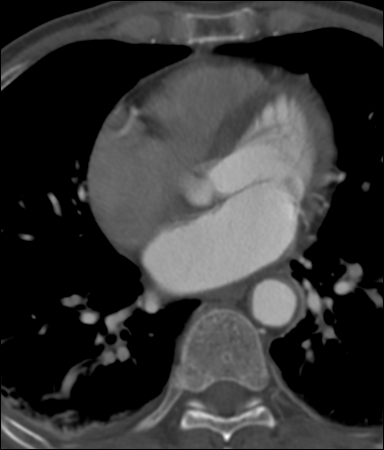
Transverse CT angiography image through the chest.
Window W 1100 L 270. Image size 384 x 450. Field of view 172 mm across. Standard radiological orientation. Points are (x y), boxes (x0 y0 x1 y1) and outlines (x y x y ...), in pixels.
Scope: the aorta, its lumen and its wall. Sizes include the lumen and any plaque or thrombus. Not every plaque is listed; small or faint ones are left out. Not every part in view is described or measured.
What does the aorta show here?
Descending aorta outline (264 279 279 279 294 292 296 303 287 323 272 326 261 323 252 315 249 309 249 294 252 288): single lumen, without aneurysm or stenosis, about 22 mm across.